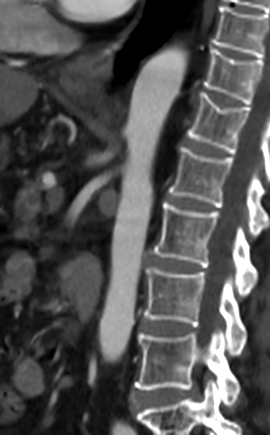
Sagittal CT angiogram reformat of the abdominal aorta.
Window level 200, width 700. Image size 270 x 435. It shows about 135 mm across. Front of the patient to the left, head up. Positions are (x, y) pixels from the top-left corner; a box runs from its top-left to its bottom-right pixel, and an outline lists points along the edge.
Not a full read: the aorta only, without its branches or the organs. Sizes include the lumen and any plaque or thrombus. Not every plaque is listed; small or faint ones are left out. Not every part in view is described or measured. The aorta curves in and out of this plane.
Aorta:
Aorta from the diaphragm to the abdominal part outline (167, 50) (180, 52) (185, 63) (178, 91) (158, 130) (147, 173) (151, 187) (150, 206) (135, 283) (132, 324) (120, 354) (105, 356) (100, 325) (111, 288) (113, 236) (129, 162) (125, 128) (131, 113) (133, 91) (143, 67): no aneurysm, dissection or stenosis, up to about 20 mm wide on this picture.
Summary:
No aneurysm, dissection or stenosis here.